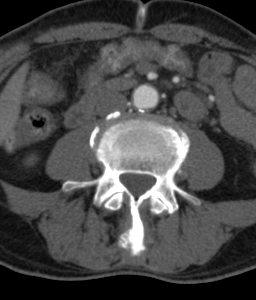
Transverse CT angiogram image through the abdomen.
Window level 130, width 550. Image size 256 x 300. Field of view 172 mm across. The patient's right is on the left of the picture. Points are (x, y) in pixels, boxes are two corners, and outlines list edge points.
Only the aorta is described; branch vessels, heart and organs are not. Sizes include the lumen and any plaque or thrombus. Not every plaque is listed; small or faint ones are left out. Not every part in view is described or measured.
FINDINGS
Abdominal aorta outline (142, 85) (151, 87) (158, 95) (157, 105) (146, 112) (135, 110) (130, 102) (132, 91): no aneurysm, dissection or stenosis, about 19 mm across. Contrast-filled lumen: (145, 97). Wall calcification: (141, 110), along the posterior wall.
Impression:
No aneurysm, dissection or stenosis here. Atherosclerosis, with calcified plaque.